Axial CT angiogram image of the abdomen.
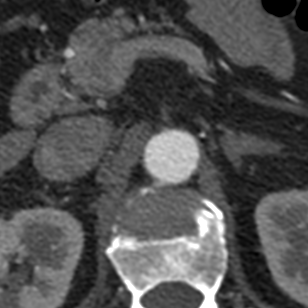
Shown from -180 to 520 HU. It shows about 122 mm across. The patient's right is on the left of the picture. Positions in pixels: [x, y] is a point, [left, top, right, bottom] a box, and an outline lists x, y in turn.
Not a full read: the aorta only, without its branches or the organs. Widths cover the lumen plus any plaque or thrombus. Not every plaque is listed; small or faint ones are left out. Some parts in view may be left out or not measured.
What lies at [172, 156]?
Contrast-filled lumen of the abdominal aorta.
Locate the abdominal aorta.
[147, 132, 197, 182].
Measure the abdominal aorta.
About 20 mm across.
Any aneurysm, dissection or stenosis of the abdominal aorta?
Not aneurysmal, dissected or narrowed.
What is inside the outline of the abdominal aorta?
Contrast-filled lumen: near 350 HU.